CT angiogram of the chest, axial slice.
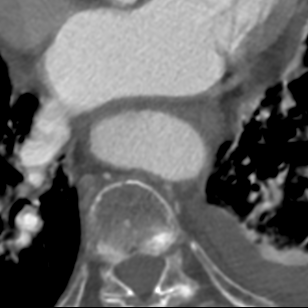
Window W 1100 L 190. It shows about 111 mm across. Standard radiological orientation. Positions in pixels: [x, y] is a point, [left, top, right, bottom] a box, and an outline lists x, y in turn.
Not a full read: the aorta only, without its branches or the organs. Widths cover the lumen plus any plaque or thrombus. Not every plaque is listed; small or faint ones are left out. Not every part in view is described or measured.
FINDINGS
Descending aorta [92, 111, 203, 179]: no aneurysm, dissection or stenosis, cut lengthwise, about 21 mm wide. Lumen: near 400 HU.
Conclusion:
No aneurysm, dissection or stenosis here.